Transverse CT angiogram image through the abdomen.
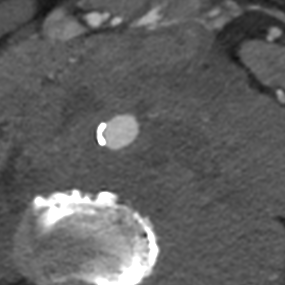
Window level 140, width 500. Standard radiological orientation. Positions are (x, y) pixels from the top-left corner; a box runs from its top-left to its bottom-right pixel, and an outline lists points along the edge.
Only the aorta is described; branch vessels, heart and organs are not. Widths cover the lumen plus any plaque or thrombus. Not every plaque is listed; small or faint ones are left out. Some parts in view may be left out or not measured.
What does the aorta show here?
[{"segment": "abdominal aorta", "location": "(96, 117)-(137, 148)", "finding": "single lumen, without aneurysm or stenosis", "contrast-filled lumen": "(120, 131), near 230 HU", "calcified plaque": "(101, 141), on the right side"}]